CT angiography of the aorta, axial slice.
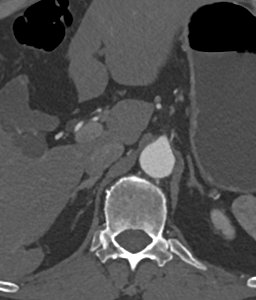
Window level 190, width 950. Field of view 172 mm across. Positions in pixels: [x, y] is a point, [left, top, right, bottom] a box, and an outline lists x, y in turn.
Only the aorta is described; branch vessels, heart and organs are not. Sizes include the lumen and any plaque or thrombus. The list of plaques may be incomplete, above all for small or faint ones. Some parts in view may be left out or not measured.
Aorta:
Aorta [140, 138, 173, 177]: not aneurysmal, dissected or narrowed, about 24 mm across.
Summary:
No aneurysm, dissection or stenosis here.